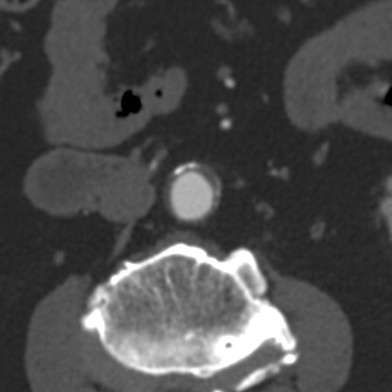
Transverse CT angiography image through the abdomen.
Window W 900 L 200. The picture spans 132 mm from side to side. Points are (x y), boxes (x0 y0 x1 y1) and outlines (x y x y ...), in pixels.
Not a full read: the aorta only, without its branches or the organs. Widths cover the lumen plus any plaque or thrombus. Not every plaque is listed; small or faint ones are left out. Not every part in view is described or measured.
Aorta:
Abdominal aorta outline (184 163 208 167 218 185 218 201 212 211 200 219 180 219 168 203 168 179 172 171): no aneurysm, dissection or stenosis, measuring 20 by 17 mm. Patent lumen: outline (186 169 196 169 212 187 210 210 198 219 180 219 170 203 172 182). Non-calcified wall material: (207 172), on the left anterior side, near 30 HU.
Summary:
No aneurysm, dissection or stenosis here. Atherosclerosis, with non-calcified plaque or thrombus.